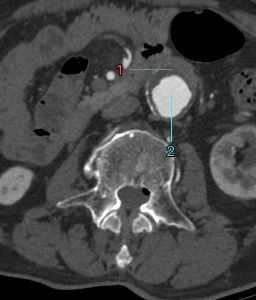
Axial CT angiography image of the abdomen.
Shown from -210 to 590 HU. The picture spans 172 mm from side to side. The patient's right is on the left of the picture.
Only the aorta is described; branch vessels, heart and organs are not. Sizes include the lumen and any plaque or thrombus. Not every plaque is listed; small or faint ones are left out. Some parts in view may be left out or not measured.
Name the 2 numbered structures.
1. Non-calcified plaque or thrombus in the abdominal aorta.
2. Lumen of the abdominal aorta.
Aneurysm of the abdominal aorta. Non-calcified plaque or thrombus.